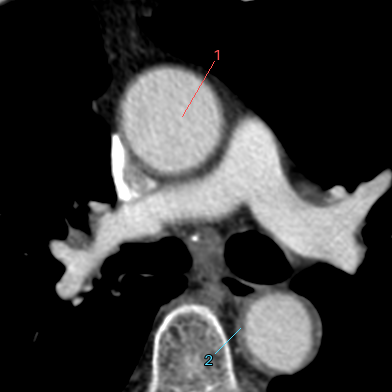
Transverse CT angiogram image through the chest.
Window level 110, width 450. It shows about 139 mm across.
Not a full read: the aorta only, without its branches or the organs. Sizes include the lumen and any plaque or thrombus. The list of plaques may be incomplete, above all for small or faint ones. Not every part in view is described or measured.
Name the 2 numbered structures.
1. Contrast-filled lumen of the ascending aorta.
2. Non-calcified wall material in the descending thoracic aorta.
Borderline calibre of the ascending aorta. Atherosclerosis, with non-calcified plaque or thrombus.